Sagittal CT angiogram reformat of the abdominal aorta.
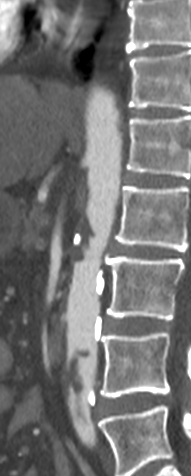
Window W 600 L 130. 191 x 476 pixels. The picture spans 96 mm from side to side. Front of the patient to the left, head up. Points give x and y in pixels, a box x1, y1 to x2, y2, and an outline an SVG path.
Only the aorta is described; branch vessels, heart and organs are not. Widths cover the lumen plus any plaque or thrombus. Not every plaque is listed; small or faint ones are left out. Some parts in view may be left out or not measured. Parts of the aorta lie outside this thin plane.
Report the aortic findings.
Aorta from the diaphragm to the abdominal part outline M100 78L114 80L110 83L123 98L119 172L124 180L102 253V345L94 377L93 427H75L63 395V292L77 217L86 213L89 198L88 170L83 164L85 113L92 87Z: no aneurysm, dissection or stenosis, greatest width here about 20 mm. Lumen: (x=103, y=166). Non-calcified wall material: (x=72, y=383); (x=78, y=251); (x=105, y=83). Calcified plaque: (x=77, y=238); (x=92, y=400); (x=98, y=327); (x=100, y=281).